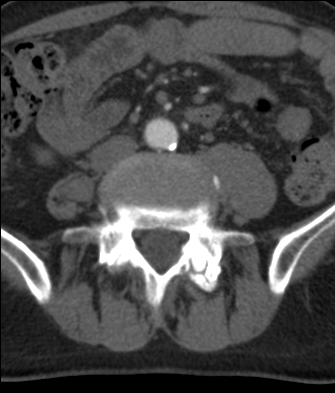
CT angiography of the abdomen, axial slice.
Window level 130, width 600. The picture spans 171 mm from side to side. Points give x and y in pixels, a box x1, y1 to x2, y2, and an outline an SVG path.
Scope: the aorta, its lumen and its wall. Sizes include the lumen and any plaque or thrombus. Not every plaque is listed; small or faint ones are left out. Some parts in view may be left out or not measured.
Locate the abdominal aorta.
x1=147 y1=121 x2=176 y2=150.
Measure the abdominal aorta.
About 14 mm wide, cut at a slant.
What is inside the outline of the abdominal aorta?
Contrast-filled lumen: near 240 HU. Wall calcification: (x=172, y=147), on the left posterior side.
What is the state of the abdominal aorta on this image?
Not aneurysmal, dissected or narrowed.